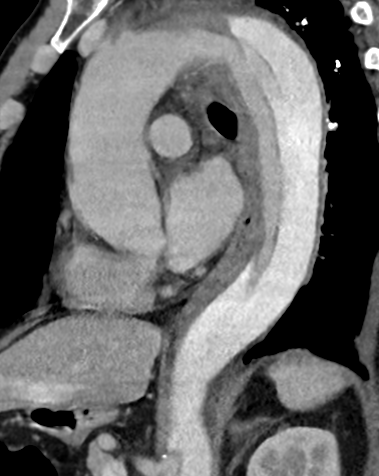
Oblique sagittal (candy-cane) CT angiography reformat of the thoracic aorta.
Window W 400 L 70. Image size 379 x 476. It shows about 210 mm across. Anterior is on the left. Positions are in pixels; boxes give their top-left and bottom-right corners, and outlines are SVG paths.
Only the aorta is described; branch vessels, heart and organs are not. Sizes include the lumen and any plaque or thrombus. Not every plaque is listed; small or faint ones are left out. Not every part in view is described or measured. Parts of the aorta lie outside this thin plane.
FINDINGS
Aorta from the ascending part to the arch outline M143 33H149L173 76L156 100L152 101L144 117L140 133L142 144L149 156L146 161L147 171L152 180L75 181L69 152L70 124L76 98L82 87L83 76L87 67L89 63L100 60L114 51L133 35Z: mildly dilated, greatest width here about 40 mm.
Aorta from the arch to the diaphragm outline M229 16L274 25L313 67L322 108L313 245L291 300L206 383L198 414L208 438L210 475H151V463L162 462L166 454L173 408L168 406L183 338L260 253L267 230L260 133L232 69L196 56L174 76L150 33L192 29L228 36Z: dissection, with two lumens, greatest width here about 41 mm. True lumen: (x=197, y=44). False lumen: (x=223, y=329), near 200 HU.
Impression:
Mild dilatation of the ascending aorta and aortic arch. Dissection of the aortic arch and descending aorta. Stanford type B dissection, since the ascending aorta is not involved.